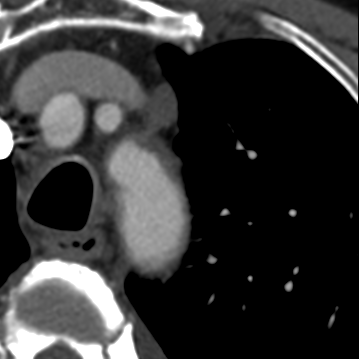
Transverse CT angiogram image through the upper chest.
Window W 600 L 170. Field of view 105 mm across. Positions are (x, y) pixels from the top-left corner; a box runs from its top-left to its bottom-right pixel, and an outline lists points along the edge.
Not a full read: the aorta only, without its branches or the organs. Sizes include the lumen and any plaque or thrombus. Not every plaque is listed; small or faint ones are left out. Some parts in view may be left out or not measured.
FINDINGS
Aortic arch (116, 154)-(179, 257): no aneurysm, dissection or stenosis, only partly in this plane.
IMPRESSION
No aneurysm, dissection or stenosis here.